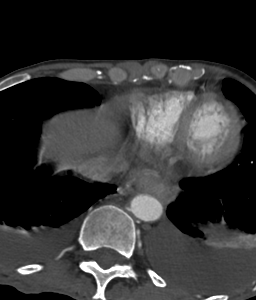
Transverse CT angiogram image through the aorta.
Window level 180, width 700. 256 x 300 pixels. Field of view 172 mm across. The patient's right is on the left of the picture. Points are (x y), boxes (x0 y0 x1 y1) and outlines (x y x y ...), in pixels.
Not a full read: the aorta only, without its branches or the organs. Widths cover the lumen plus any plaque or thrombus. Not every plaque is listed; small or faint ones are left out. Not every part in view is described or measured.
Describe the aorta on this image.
Aorta (131 195 160 220): no aneurysm, dissection or stenosis, measuring 21 by 17 mm.